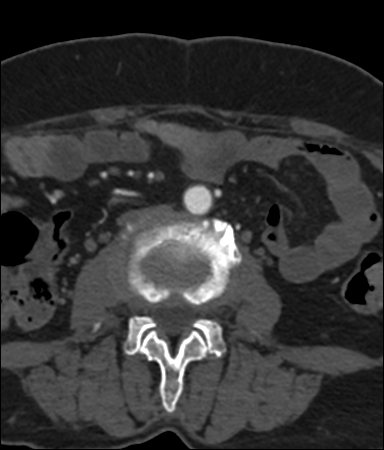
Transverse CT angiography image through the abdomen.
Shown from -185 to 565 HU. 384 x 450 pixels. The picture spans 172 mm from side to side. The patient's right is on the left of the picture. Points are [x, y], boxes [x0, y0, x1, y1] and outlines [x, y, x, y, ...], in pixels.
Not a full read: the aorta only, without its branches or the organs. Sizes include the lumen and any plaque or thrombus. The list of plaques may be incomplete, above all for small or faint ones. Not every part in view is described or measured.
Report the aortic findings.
Abdominal aorta: [185, 188, 209, 212]
- finding: single lumen, without aneurysm or stenosis
- size: measuring 12 by 11 mm
- lumen: near 360 HU